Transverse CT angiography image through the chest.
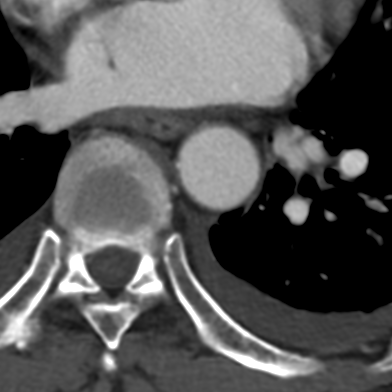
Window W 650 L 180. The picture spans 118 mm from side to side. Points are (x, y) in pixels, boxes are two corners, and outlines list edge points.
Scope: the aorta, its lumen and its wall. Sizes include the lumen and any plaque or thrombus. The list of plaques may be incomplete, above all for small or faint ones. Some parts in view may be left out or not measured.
Aorta:
Descending thoracic aorta (175, 127)-(257, 206): no aneurysm, dissection or stenosis, about 24 mm across.
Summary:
No aneurysm, dissection or stenosis here.